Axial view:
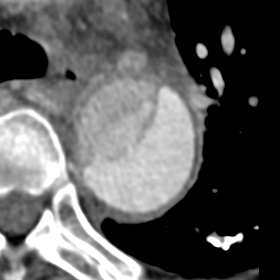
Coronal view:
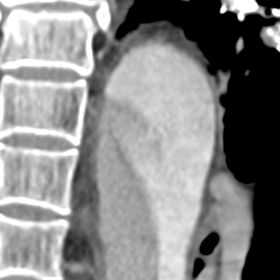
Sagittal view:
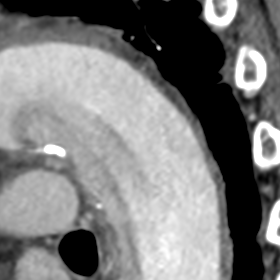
CT angiography close-ups of the aorta: axial, coronal and sagittal.
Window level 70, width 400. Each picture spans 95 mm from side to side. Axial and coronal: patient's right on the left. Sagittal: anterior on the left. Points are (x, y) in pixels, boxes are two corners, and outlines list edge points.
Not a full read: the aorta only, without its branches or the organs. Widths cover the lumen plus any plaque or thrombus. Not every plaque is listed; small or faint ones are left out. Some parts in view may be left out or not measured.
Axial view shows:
Descending thoracic aorta outline (114, 80) (151, 80) (158, 86) (166, 86) (179, 95) (191, 118) (193, 163) (189, 175) (183, 187) (157, 209) (123, 211) (107, 205) (84, 184) (76, 170) (82, 108): dissection, diameter about 43 mm. True lumen: (104, 138), on the right anterior side. False lumen: outline (163, 86) (179, 95) (191, 118) (193, 163) (183, 187) (167, 203) (149, 211) (123, 211) (99, 199) (84, 184) (81, 168) (90, 163) (114, 163) (135, 153) (152, 128) (158, 103) (156, 95), on the left posterior side, about 190 HU.
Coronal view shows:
Aorta from the arch to the descending thoracic part outline (145, 44) (167, 44) (181, 52) (203, 73) (209, 89) (215, 93) (213, 150) (203, 181) (201, 209) (187, 248) (187, 279) (104, 279) (106, 247) (100, 237) (100, 188) (96, 176) (98, 124) (106, 102) (104, 88) (125, 55) (134, 47): dissected, with a true and a false lumen, up to about 39 mm wide on this picture. True lumen: (117, 213). False lumen: (164, 88), about 190 HU.
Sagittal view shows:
Aorta from the arch to the descending thoracic part outline (42, 42) (84, 44) (124, 60) (149, 80) (185, 119) (199, 143) (216, 191) (220, 279) (121, 279) (123, 267) (115, 252) (117, 231) (79, 178) (69, 155) (72, 147) (0, 146) (0, 52) (15, 44): dissection, with two lumens, up to about 40 mm wide on this picture. True lumen: (89, 140). False lumen: (176, 224), near 200 HU.
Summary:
Dissection of the aortic arch and descending thoracic aorta.